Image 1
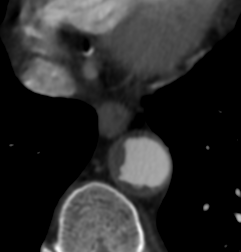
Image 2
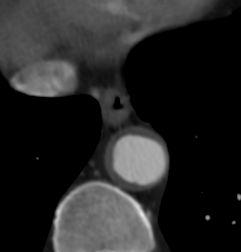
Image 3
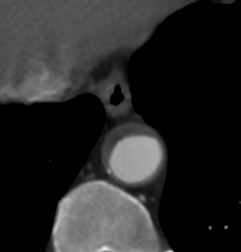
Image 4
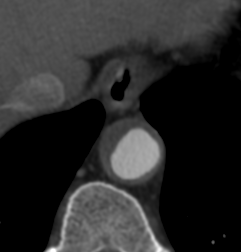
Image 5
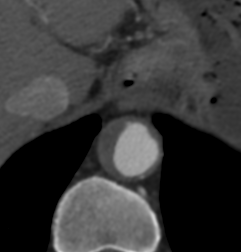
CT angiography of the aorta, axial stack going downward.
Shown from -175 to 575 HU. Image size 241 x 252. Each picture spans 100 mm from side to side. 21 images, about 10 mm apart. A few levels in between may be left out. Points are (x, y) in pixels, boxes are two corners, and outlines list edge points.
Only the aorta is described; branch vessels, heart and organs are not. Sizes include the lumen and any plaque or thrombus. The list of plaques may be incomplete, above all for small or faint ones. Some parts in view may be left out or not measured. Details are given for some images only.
Image 2. Descending aorta outline (128, 126) (151, 131) (162, 141) (167, 152) (167, 162) (160, 177) (141, 188) (131, 188) (116, 181) (105, 163) (105, 149) (110, 137): single lumen, without aneurysm or stenosis, 26 x 26 mm. Patent lumen: (138, 159). Non-calcified plaque or thrombus: (134, 131), on the right anterior side.
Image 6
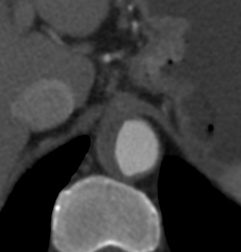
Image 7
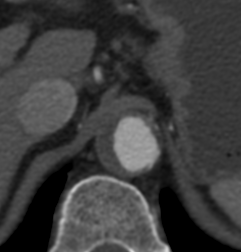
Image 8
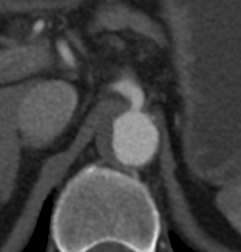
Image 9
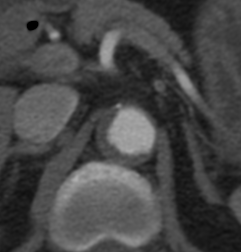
Image 9. Aorta outline (117, 105) (130, 105) (141, 110) (154, 129) (152, 148) (138, 162) (115, 162) (100, 147) (97, 138) (99, 121) (108, 110): single lumen, without aneurysm or stenosis, diameter about 24 mm. Patent lumen: (131, 131). Non-calcified plaque or thrombus: (112, 151), on the right posterior side.
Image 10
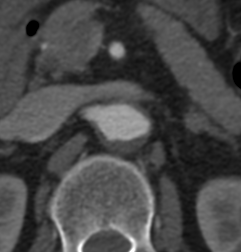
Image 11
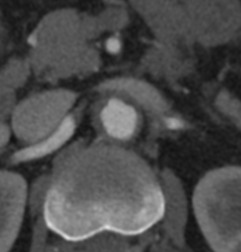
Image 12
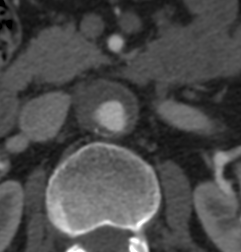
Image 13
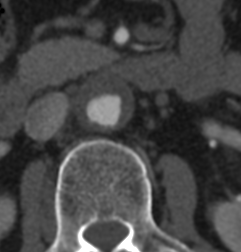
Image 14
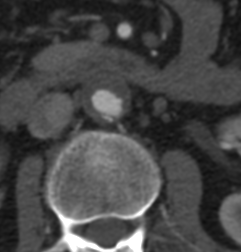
Image 12. Abdominal aorta outline (94, 84) (110, 84) (130, 96) (133, 118) (125, 130) (102, 133) (82, 121) (79, 99): luminal narrowing, 24 x 21 mm. Patent lumen: (111, 115), on the left posterior side, taking 30% of the vessel's area. Non-calcified plaque or thrombus: (93, 98), around most of the circumference.
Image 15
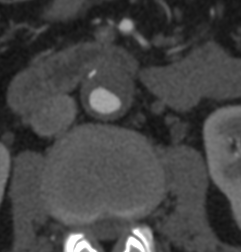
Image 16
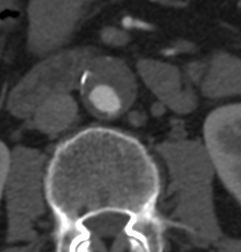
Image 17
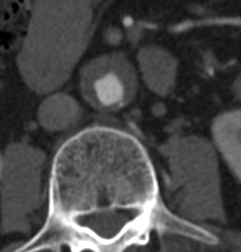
Image 15. Abdominal aorta outline (97, 66) (116, 66) (130, 78) (131, 103) (117, 117) (97, 117) (82, 102) (82, 82) (86, 74): narrowed lumen (stenosis), 23 x 21 mm. Patent lumen: (103, 101), on the posterior side, 25% of the cross-section. Non-calcified plaque or thrombus: (113, 79), around most of the circumference.
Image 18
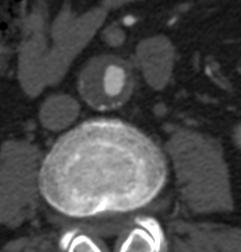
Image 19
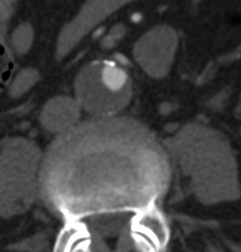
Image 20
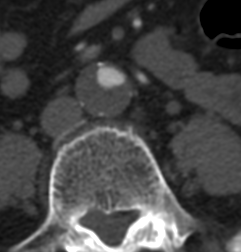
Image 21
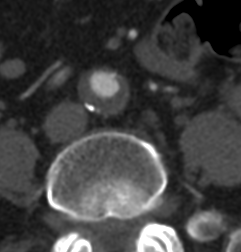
Image 18. Abdominal aorta outline (95, 57) (117, 57) (130, 68) (131, 90) (114, 107) (95, 107) (81, 93) (81, 71): luminal narrowing, about 22 mm across. Patent lumen: (114, 79), on the left side, taking 20% of the vessel's area. Non-calcified plaque or thrombus: (92, 83), nearly circumferential.
Impression:
Stenosis of the abdominal aorta, seen from images 12 to 21. Wall thickening (plaque or thrombus) of the abdominal aorta, seen on image 11. Calcified and non-calcified wall material.